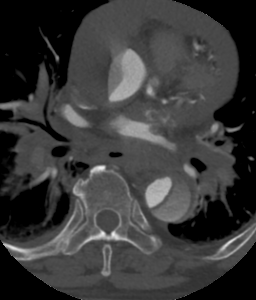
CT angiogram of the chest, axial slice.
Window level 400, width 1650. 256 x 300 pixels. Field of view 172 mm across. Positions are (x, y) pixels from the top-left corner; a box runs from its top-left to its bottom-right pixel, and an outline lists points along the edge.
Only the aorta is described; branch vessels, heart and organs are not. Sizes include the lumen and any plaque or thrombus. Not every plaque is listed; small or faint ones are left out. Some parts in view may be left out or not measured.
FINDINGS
Ascending aorta (76, 35)-(157, 107): dissected, with a true and a false lumen, measuring 51 by 47 mm. True lumen: outline (126, 48) (131, 49) (139, 56) (144, 64) (146, 75) (140, 87) (133, 94) (125, 99) (110, 102) (108, 99) (108, 92) (110, 73) (113, 71) (111, 65) (114, 57), on the left side, about 590 HU. False lumen: (94, 67), along the right wall, near 20 HU.
Descending thoracic aorta (145, 174)-(195, 221): dissection, with two lumens, about 33 mm across. True lumen: outline (166, 176) (171, 179) (170, 189) (158, 204) (150, 208) (146, 204) (145, 190) (147, 186) (156, 179), along the right anterior wall. False lumen: (181, 200), on the left side, about 250 HU.
Impression:
Dissection of the ascending aorta and descending thoracic aorta. The ascending aorta is involved: Stanford type A.